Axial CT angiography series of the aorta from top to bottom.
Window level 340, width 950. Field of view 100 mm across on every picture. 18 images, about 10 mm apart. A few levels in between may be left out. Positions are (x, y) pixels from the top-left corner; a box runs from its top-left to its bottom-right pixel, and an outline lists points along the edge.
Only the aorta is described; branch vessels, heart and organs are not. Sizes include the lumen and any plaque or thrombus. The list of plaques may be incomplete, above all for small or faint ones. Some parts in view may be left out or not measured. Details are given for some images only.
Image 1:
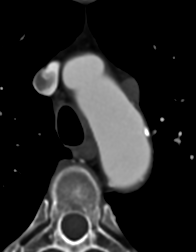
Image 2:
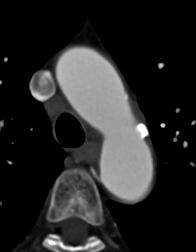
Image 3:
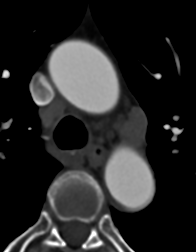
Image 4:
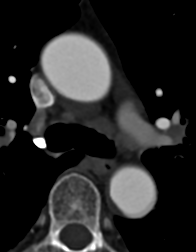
Image 2. Aortic arch outline (74, 48) (91, 49) (112, 66) (121, 85) (129, 93) (128, 106) (133, 119) (139, 121) (146, 129) (144, 142) (150, 154) (151, 176) (146, 189) (136, 199) (120, 197) (101, 181) (104, 133) (75, 109) (58, 81) (58, 61) (67, 51): no aneurysm, dissection or stenosis, cut lengthwise, about 28 mm wide. Calcified plaque: (144, 132).
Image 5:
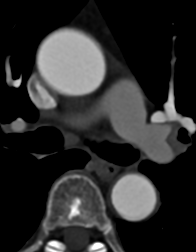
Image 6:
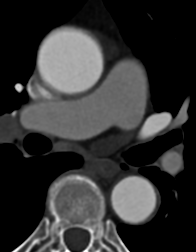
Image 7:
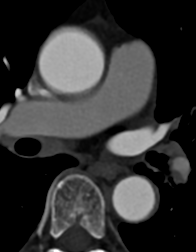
Image 7. Proximal ascending aorta (40, 31)-(103, 92): no aneurysm, dissection or stenosis, measuring 33 by 32 mm. Descending thoracic aorta (113, 177)-(153, 219): single lumen, without aneurysm or stenosis, measuring 22 by 21 mm.
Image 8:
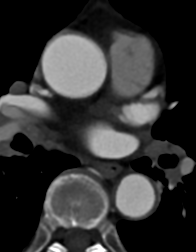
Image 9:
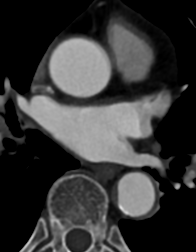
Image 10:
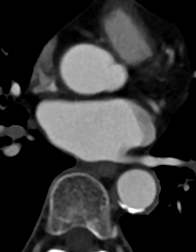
Image 9. Proximal ascending aorta (50, 39)-(108, 95): not aneurysmal, dissected or narrowed, measuring 31 by 29 mm. Descending thoracic aorta (114, 174)-(153, 215): single lumen, without aneurysm or stenosis, diameter about 21 mm. Non-calcified wall material: (116, 196), on the right side. Calcified plaque: (121, 207), on the right posterior side.
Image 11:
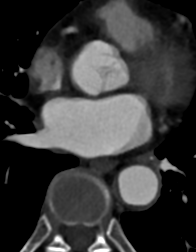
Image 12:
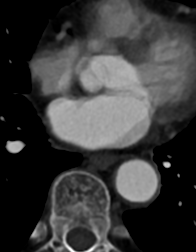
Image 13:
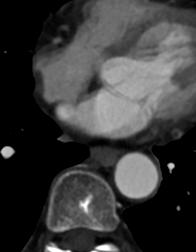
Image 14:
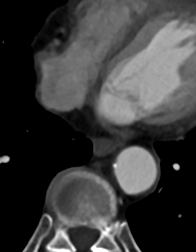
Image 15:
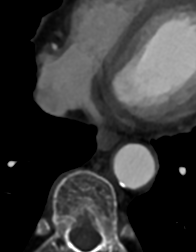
Image 14. Descending thoracic aorta (114, 148)-(155, 193): no aneurysm, dissection or stenosis, diameter about 22 mm. Calcified plaque: (115, 165), along the right wall.
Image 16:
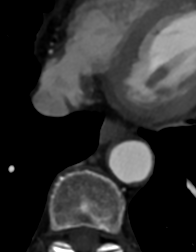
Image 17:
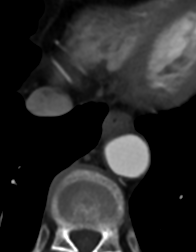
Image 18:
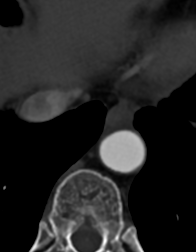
Image 16. Descending thoracic aorta (109, 141)-(150, 181): not aneurysmal, dissected or narrowed, measuring 22 by 21 mm.
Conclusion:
No aneurysm, dissection or stenosis on these images. Atherosclerosis, with calcified plaque and non-calcified plaque or thrombus.